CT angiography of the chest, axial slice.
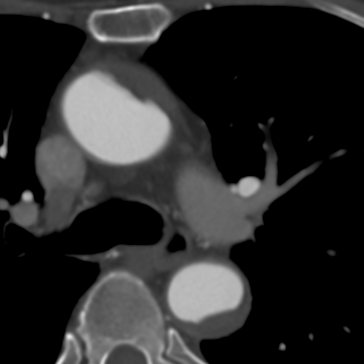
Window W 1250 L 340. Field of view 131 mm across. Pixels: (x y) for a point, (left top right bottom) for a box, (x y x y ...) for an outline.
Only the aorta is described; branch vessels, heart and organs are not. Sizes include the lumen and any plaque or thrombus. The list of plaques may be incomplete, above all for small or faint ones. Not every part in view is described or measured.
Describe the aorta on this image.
[{"segment": "ascending aorta", "location": "outline (110 62 142 64 150 68 168 90 170 132 166 143 145 160 133 163 101 161 74 140 65 124 61 102 67 87 80 75)", "finding": "non-enhancing wall thickening beside the lumen", "size": "measuring 40 by 37 mm", "patent lumen": "(109 121), taking 80% of the vessel's area, about 640 HU", "wall thickening": "(142 82), along the left anterior wall, near 50 HU"},
{"segment": "descending aorta", "location": "outline (201 261 231 268 243 280 248 295 246 310 239 323 215 336 187 331 175 319 167 304 167 288 173 276 182 267)", "finding": "non-enhancing wall thickening beside the lumen", "size": "measuring 30 by 27 mm", "patent lumen": "outline (192 263 216 263 231 268 243 284 239 304 197 322 177 318 167 304 167 288 175 274), taking 75% of the vessel's area, about 620 HU", "wall thickening": "outline (244 295 248 297 245 313 229 331 201 336 182 326 184 322 196 324 211 315 235 309), on the left posterior side, about 60 HU"}]